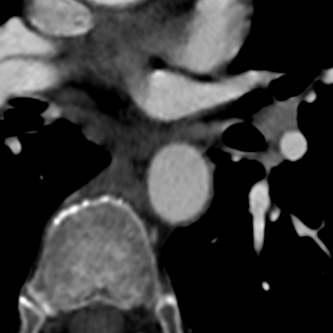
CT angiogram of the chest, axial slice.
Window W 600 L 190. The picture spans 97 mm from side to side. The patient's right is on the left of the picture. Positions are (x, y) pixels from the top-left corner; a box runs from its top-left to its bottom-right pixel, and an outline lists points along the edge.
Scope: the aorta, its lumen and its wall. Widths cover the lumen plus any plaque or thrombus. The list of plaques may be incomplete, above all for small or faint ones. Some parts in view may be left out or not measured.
Aorta:
Descending aorta (149, 145)-(208, 220): no aneurysm, dissection or stenosis, short axis about 17 mm (oblique cut).
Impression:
No aneurysm, dissection or stenosis here.